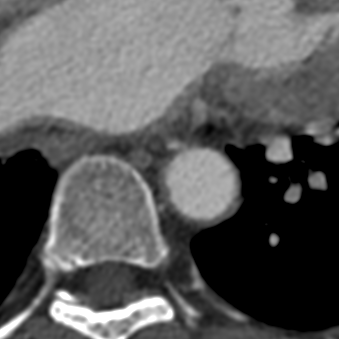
CT angiogram of the chest, axial slice.
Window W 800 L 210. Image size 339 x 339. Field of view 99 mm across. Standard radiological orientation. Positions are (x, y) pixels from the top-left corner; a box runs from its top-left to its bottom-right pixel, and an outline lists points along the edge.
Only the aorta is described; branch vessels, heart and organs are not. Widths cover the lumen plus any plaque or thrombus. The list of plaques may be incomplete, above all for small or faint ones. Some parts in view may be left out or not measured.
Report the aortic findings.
Descending thoracic aorta: (165, 148)-(235, 218)
- finding: unremarkable
- size: 22 x 20 mm
- patent lumen: near 340 HU